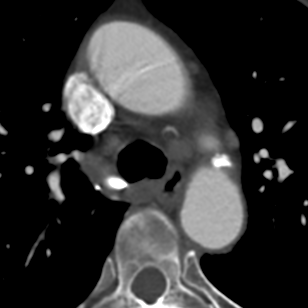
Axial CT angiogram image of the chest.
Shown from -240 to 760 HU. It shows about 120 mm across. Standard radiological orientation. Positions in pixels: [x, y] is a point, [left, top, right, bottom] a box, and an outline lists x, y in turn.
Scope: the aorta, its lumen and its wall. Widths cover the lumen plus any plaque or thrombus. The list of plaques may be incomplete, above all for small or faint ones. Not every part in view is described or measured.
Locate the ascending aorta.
Outline [113, 22, 144, 27, 159, 37, 173, 53, 184, 79, 184, 95, 177, 107, 161, 112, 136, 111, 126, 107, 104, 88, 92, 67, 90, 41, 103, 25].
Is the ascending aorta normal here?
No aneurysm, dissection or stenosis.
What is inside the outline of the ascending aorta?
Lumen: near 450 HU.
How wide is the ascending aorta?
Short axis about 29 mm (oblique cut).
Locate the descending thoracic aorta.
Outline [213, 165, 223, 168, 223, 174, 235, 187, 241, 203, 239, 231, 221, 247, 208, 247, 194, 240, 181, 222, 190, 182, 203, 168].
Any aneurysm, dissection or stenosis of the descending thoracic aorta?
No aneurysm, dissection or stenosis.
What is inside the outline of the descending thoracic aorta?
Lumen: about 440 HU. Calcified plaque: [217, 165], along the anterior wall.
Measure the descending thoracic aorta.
Short axis about 23 mm (oblique cut).